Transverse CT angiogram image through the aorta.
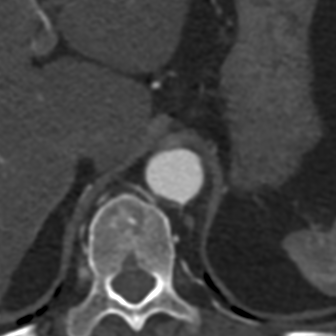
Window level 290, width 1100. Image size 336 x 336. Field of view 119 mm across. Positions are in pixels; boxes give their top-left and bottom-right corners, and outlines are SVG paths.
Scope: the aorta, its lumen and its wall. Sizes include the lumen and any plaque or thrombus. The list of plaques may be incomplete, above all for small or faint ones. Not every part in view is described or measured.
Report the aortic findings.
Aorta: x1=147 y1=149 x2=203 y2=203
- finding: no aneurysm, dissection or stenosis
- size: 20 x 19 mm
- patent lumen: near 500 HU